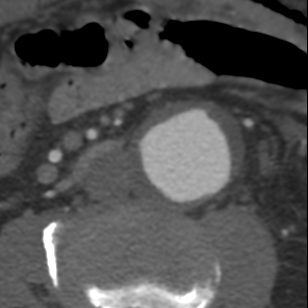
CT angiography of the abdomen, axial slice.
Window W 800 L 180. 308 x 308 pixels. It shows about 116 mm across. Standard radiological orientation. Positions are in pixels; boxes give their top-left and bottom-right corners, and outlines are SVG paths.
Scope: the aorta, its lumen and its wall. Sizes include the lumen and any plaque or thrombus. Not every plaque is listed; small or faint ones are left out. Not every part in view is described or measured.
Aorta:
Abdominal aorta x1=131 y1=99 x2=243 y2=202: aneurysmal, 43 x 39 mm. Patent lumen: outline M191 109H202L224 135L229 152V175L216 192L206 193L191 201H174L150 181L143 168L139 142L152 127Z, about 300 HU. Non-calcified wall material: (x=214, y=112), along the anterior wall.
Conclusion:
Aneurysm of the abdominal aorta. Non-calcified plaque or thrombus.